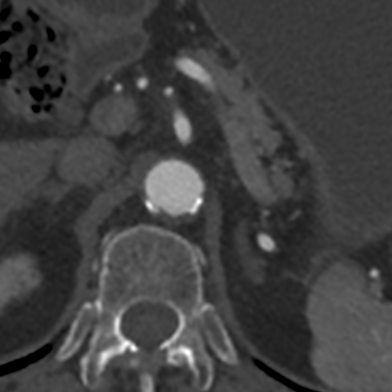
Transverse CT angiogram image through the aorta.
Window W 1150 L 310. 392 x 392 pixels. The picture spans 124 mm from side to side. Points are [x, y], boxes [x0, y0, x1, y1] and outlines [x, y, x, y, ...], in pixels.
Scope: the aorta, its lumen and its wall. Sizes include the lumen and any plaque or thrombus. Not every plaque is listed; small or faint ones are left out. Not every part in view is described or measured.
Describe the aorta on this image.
Aorta outline [162, 160, 181, 160, 198, 173, 202, 182, 202, 206, 193, 217, 172, 221, 144, 206, 146, 173]: no aneurysm, dissection or stenosis, about 19 mm across. Wall calcification: [149, 205], on the right posterior side; [198, 201], on the left posterior side.